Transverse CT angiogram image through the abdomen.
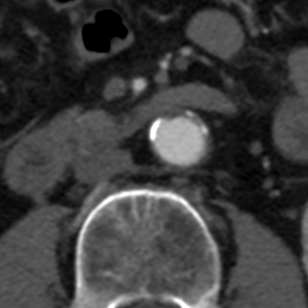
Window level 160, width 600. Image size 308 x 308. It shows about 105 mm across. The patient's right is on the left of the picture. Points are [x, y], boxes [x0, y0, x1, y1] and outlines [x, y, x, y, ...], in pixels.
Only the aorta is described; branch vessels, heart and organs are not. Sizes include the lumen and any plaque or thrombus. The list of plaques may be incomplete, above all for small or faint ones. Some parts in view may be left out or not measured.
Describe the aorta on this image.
[{"segment": "abdominal aorta", "location": "[151, 111, 211, 169]", "finding": "no aneurysm, dissection or stenosis", "size": "about 21 mm across", "contrast-filled lumen": "outline [177, 117, 201, 126, 203, 149, 191, 163, 171, 163, 155, 149, 161, 124], near 280 HU", "non-calcified wall material": "[196, 119], on the left anterior side; [207, 149], on the left side", "calcified plaque": "[153, 134], on the right anterior side"}]